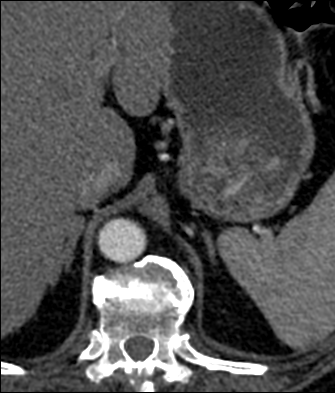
Transverse CT angiography image through the aorta.
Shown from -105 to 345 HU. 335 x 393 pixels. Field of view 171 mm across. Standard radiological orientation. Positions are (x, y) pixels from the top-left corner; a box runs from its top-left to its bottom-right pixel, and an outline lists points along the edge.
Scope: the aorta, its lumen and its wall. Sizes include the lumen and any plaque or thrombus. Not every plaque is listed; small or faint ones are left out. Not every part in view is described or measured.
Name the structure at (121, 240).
Contrast-filled lumen of the aorta.
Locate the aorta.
(100, 220)-(143, 261).
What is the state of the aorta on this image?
Not aneurysmal, dissected or narrowed.
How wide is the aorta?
23 x 21 mm.
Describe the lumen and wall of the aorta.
Contrast-filled lumen: about 210 HU.